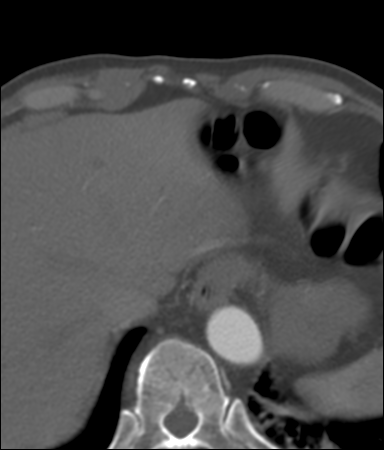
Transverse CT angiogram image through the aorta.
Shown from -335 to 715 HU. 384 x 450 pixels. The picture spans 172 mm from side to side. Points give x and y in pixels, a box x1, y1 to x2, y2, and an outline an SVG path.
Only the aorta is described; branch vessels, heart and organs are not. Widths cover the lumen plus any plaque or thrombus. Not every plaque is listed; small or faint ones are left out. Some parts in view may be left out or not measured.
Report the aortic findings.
Aorta x1=207 y1=308 x2=261 y2=362: no aneurysm, dissection or stenosis, about 22 mm wide, cut at a slant. Contrast-filled lumen: about 400 HU.